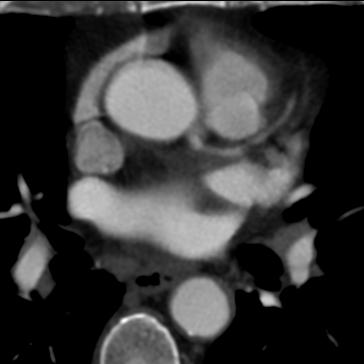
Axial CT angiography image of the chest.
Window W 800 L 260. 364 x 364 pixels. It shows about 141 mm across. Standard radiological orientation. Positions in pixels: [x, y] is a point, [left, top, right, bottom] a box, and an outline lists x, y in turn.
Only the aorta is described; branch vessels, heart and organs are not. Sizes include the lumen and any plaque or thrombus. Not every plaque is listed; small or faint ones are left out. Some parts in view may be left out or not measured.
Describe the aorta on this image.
[{"segment": "proximal ascending aorta", "location": "outline [135, 60, 161, 60, 179, 73, 191, 87, 203, 118, 203, 126, 196, 135, 180, 134, 168, 139, 145, 137, 121, 127, 109, 115, 105, 107, 105, 92, 114, 74]", "finding": "not aneurysmal, dissected or narrowed", "size": "short axis about 29 mm (oblique cut)"},
{"segment": "descending thoracic aorta", "location": "outline [199, 276, 220, 282, 229, 291, 234, 304, 229, 325, 218, 336, 204, 341, 183, 336, 174, 326, 169, 313, 176, 290]", "finding": "no aneurysm, dissection or stenosis", "size": "measuring 25 by 24 mm", "patent lumen": "outline [194, 278, 211, 280, 227, 301, 227, 320, 211, 336, 196, 335, 192, 329, 181, 327, 173, 317, 171, 304, 176, 292, 185, 282], about 370 HU"}]